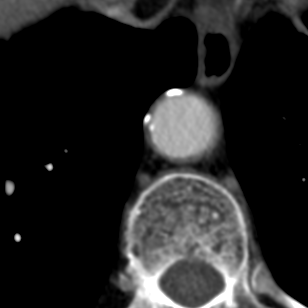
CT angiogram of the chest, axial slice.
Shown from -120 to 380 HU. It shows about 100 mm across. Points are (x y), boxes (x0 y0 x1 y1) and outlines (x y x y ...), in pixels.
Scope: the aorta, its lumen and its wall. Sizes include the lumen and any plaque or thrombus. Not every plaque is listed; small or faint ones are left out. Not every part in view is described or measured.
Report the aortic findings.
[{"segment": "descending aorta", "location": "(145 90 222 161)", "finding": "no aneurysm, dissection or stenosis", "size": "26 x 23 mm", "contrast-filled lumen": "(183 126)", "non-calcified plaque or thrombus": "outline (214 112 222 119 222 134 216 146 201 161 186 161 187 155 207 148 213 135), along the left posterior wall, about 60 HU", "wall calcification": "(147 118), along the right wall; (173 92), along the anterior wall"}]